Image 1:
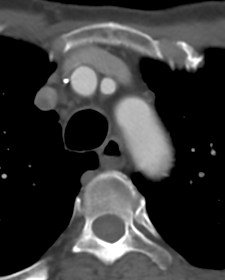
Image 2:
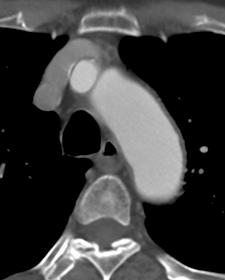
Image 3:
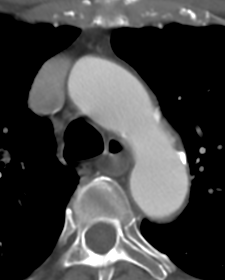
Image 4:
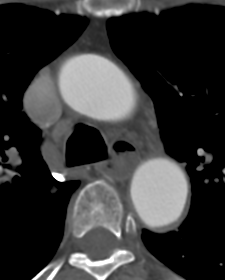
CT angiogram of the aorta, axial stack going downward.
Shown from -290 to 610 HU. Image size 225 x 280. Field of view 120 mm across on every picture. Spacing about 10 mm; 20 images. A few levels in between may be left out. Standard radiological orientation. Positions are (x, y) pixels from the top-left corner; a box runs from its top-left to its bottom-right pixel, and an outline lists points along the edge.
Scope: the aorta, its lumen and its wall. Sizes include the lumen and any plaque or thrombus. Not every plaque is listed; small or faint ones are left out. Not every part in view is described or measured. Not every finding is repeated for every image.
Image 1. Aortic arch (116, 98)-(168, 173): single lumen, without aneurysm or stenosis, cut off-center by this plane.
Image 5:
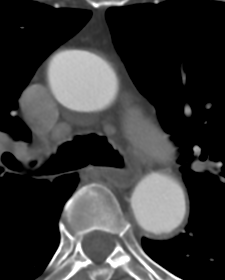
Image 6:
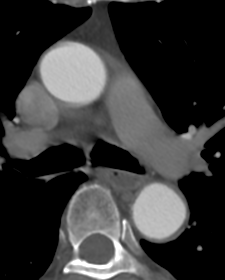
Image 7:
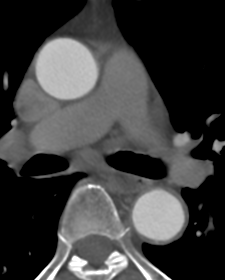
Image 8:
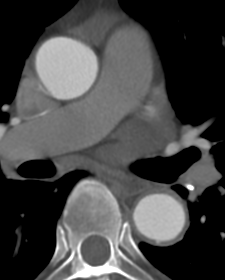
Image 6. Ascending aorta (40, 42)-(105, 105): not aneurysmal, dissected or narrowed, diameter about 34 mm. Descending thoracic aorta (132, 183)-(186, 239): no aneurysm, dissection or stenosis, measuring 29 by 28 mm.
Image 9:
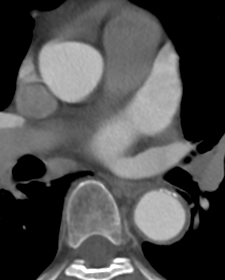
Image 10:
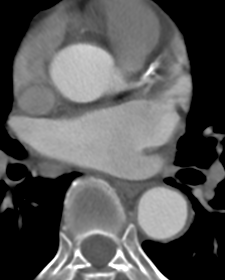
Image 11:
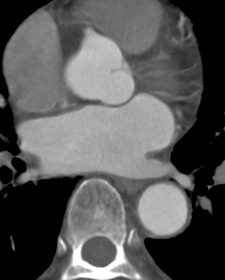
Image 10. Proximal ascending aorta (49, 43)-(124, 101): no dissection or stenosis seen; the true width is hard to judge on this cut, short axis about 30 mm (oblique cut). Descending thoracic aorta (137, 187)-(187, 239): single lumen, without aneurysm or stenosis, about 28 mm across.
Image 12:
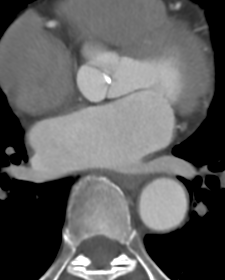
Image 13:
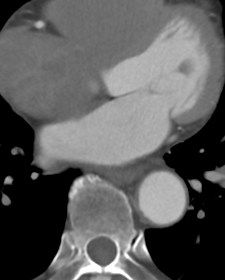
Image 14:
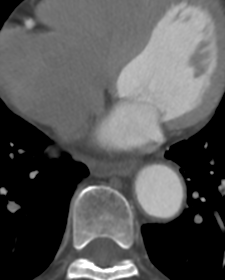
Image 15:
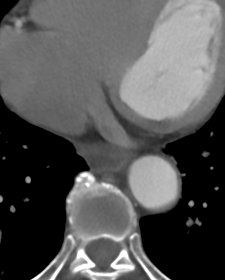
Image 12. Descending thoracic aorta (139, 178)-(186, 230): not aneurysmal, dissected or narrowed, diameter about 27 mm.
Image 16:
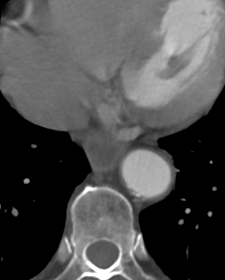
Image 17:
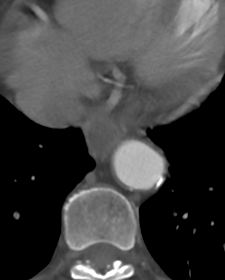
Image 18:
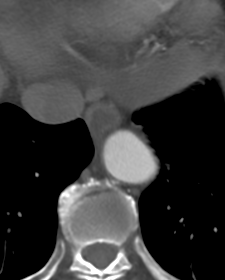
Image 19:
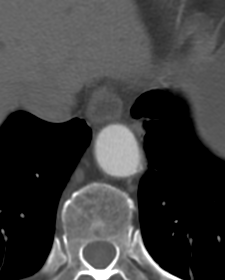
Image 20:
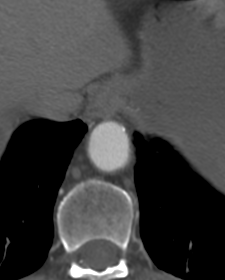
Image 16. Descending thoracic aorta (122, 150)-(169, 197): not aneurysmal, dissected or narrowed, about 26 mm across.
Impression:
Mild dilatation of the descending thoracic aorta, seen from images 4 to 5. No dissection or stenosis on these images. Atherosclerosis, with calcified plaque.